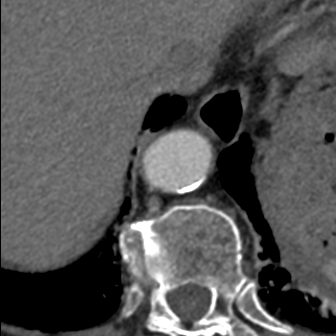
Axial CT angiography image of the aorta.
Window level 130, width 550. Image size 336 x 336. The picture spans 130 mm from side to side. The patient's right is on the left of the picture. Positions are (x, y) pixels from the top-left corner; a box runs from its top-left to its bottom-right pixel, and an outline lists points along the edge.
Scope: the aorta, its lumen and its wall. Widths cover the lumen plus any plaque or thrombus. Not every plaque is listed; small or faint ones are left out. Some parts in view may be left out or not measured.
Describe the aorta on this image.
Aorta (143, 131)-(215, 194): no aneurysm, dissection or stenosis, short axis about 24 mm (oblique cut). Calcified plaque: (190, 188), on the left posterior side.